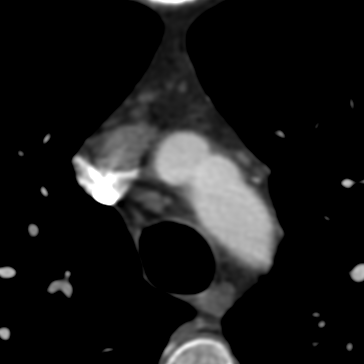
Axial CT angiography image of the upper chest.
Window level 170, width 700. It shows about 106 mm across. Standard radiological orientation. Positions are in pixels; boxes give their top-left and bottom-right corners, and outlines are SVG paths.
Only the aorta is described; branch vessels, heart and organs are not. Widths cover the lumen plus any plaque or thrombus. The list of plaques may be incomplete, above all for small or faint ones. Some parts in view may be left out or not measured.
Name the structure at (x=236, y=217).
Patent lumen of the aortic arch.
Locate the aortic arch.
Outline M179 133L200 138L213 156L227 161L237 171L241 184L264 207L269 219V239L267 255L261 261H250L201 221L188 180H167L157 172V155L162 145Z.
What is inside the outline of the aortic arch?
Patent lumen: about 320 HU.
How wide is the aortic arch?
Only partly in this plane.
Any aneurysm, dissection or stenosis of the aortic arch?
Unremarkable.